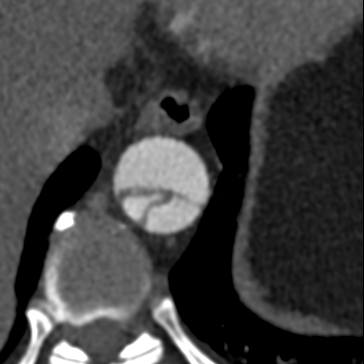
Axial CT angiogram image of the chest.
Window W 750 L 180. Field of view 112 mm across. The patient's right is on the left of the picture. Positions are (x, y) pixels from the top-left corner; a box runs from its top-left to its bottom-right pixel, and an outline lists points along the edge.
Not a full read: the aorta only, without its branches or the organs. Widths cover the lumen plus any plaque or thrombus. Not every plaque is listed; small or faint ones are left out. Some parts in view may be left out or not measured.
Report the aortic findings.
[{"segment": "descending aorta", "location": "(116, 138)-(206, 230)", "finding": "dissected, with a true and a false lumen", "size": "measuring 29 by 27 mm", "true lumen": "outline (130, 196) (152, 199) (139, 219) (134, 219) (122, 205), on the right posterior side, about 370 HU", "false lumen": "(162, 164), near 330 HU"}]